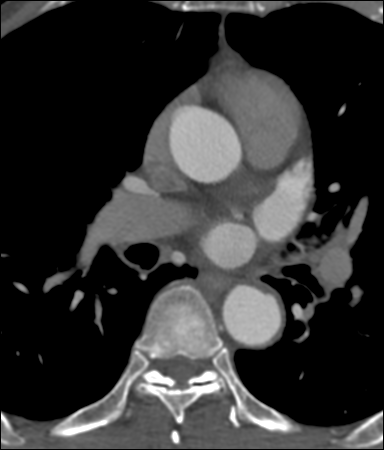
Transverse CT angiography image through the chest.
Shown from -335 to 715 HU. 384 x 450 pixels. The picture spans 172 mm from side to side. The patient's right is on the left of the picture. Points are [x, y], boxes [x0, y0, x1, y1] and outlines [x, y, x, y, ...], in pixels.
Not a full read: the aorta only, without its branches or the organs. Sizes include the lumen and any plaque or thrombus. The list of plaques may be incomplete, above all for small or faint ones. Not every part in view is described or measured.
Aorta:
Proximal ascending aorta outline [186, 108, 198, 108, 215, 114, 230, 126, 236, 137, 237, 152, 234, 160, 230, 168, 216, 179, 204, 180, 191, 176, 180, 167, 174, 156, 171, 128]: no aneurysm, dissection or stenosis, 34 x 28 mm.
Descending thoracic aorta outline [250, 284, 267, 288, 278, 311, 278, 326, 268, 339, 260, 342, 238, 339, 225, 321, 225, 303, 228, 297, 238, 287]: no aneurysm, dissection or stenosis, about 25 mm across. Non-calcified plaque or thrombus: [264, 290], on the left anterior side, near 70 HU.
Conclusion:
No aneurysm, dissection or stenosis here. Atherosclerosis, with non-calcified plaque or thrombus.